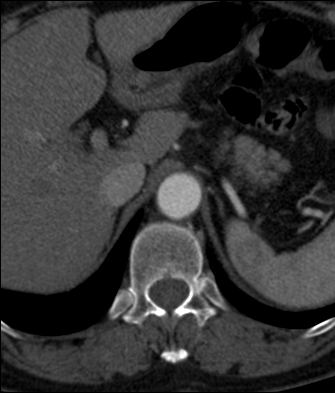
Axial CT angiography image of the aorta.
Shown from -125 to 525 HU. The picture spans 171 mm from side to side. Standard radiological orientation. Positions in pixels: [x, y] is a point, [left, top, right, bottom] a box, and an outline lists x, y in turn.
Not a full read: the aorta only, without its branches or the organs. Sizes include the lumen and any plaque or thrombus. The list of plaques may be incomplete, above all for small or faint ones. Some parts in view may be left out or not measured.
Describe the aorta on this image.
Aorta: [159, 174, 201, 218]
- finding: no aneurysm, dissection or stenosis
- size: about 22 mm across
- contrast-filled lumen: near 290 HU